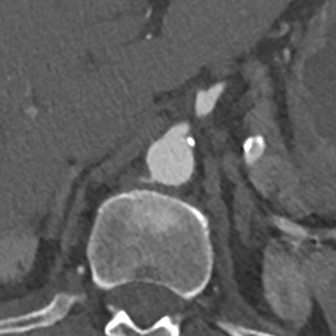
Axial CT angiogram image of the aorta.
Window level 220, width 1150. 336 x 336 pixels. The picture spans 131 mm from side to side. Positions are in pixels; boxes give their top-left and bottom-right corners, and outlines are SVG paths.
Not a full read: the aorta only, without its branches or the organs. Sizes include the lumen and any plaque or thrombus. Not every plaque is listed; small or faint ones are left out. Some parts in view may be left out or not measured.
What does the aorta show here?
[{"segment": "aorta", "location": "x1=147 y1=130 x2=194 y2=186", "finding": "single lumen, without aneurysm or stenosis", "size": "23 x 19 mm", "wall calcification": "(x=191, y=141), along the left anterior wall"}]